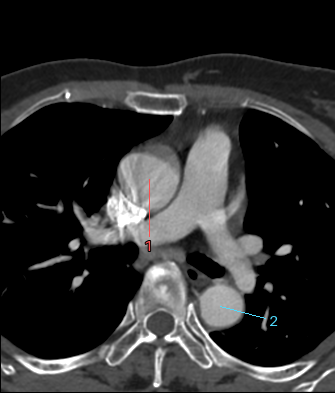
CT angiography of the chest, axial slice.
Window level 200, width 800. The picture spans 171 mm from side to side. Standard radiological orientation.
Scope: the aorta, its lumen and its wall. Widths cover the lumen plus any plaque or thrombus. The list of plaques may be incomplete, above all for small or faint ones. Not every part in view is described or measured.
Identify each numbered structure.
1. Contrast-filled lumen of the ascending aorta.
2. Contrast-filled lumen of the descending aorta.
No aneurysm, dissection or stenosis here.